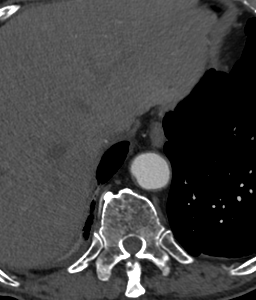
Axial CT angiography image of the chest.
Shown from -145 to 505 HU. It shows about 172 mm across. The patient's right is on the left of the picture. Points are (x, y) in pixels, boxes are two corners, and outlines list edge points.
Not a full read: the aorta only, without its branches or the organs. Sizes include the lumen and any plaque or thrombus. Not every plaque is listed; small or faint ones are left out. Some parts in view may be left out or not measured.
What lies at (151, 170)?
Lumen of the descending thoracic aorta.
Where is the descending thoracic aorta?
(131, 153)-(171, 190).
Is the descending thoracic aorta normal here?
No aneurysm, dissection or stenosis.
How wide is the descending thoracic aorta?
Diameter about 27 mm.
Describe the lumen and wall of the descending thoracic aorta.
Lumen: about 280 HU.